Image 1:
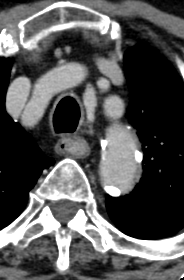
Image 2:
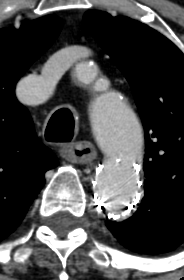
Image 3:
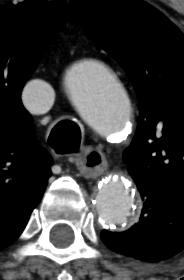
Consecutive axial CT images running from head to feet.
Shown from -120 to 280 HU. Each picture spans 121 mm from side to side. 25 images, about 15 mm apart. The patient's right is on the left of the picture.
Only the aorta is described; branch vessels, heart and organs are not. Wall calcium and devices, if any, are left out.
Images 1-3 pass through the ascending aorta, aortic arch and descending aorta.
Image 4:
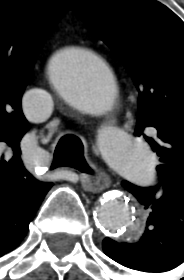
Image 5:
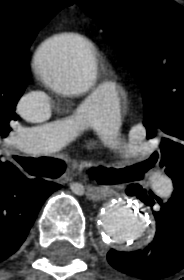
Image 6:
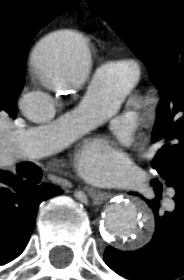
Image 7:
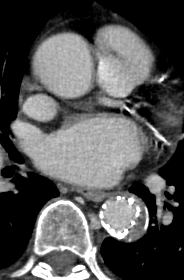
Images 4 to 7: ascending aorta and descending aorta.
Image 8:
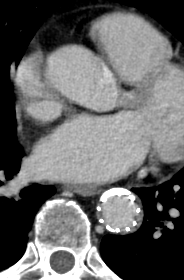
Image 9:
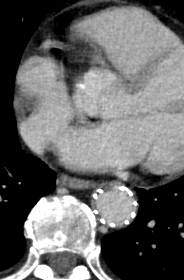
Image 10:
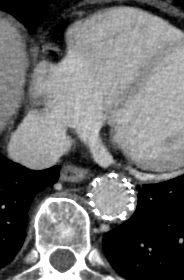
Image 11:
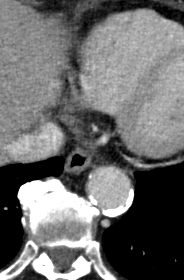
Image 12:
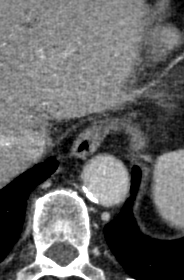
Images 8-12 pass through the proximal ascending aorta and descending aorta.
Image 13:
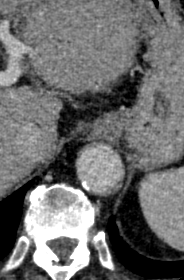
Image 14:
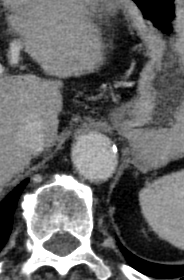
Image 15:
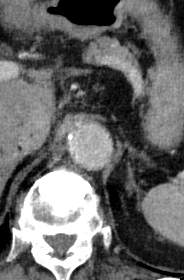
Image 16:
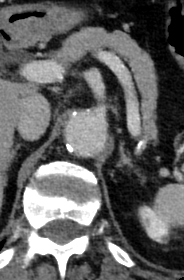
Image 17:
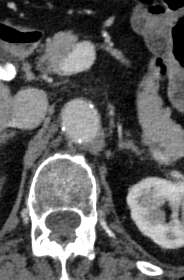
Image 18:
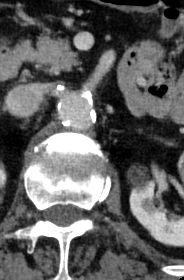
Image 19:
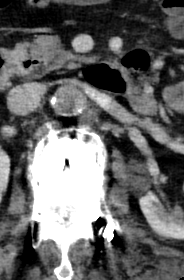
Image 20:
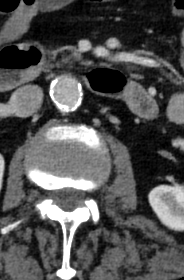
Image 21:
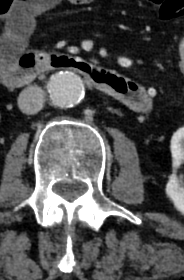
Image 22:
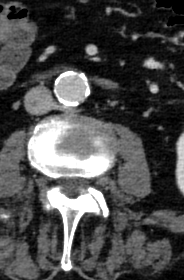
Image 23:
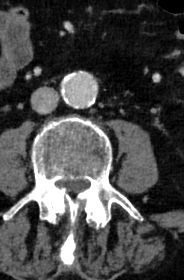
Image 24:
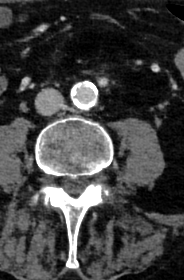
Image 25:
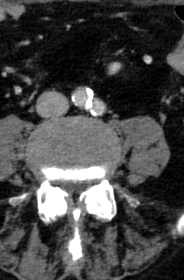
Images 22-25 pass through the abdominal aorta.
Contrast-enhanced, venous phase. The aortic blood measures about 160 HU.